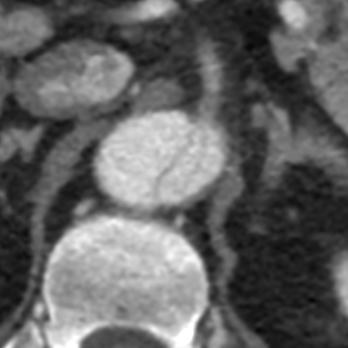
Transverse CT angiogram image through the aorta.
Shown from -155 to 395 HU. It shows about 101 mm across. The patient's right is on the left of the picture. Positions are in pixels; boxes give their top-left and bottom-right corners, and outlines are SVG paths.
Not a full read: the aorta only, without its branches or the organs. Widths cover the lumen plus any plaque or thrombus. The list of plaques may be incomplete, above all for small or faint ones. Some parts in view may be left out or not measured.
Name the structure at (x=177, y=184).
True lumen of the aorta.
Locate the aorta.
x1=98 y1=113 x2=221 y2=204.
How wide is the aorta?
Short axis about 26 mm (oblique cut).
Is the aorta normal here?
Dissection.
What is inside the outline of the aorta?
True lumen: outline M206 126L219 137L221 163L217 174L181 200L149 202V196L158 195L160 178L172 169L176 159L192 149Z, along the left wall, about 250 HU. False lumen: outline M168 113H179L191 125L201 128L196 138L187 139L191 149L159 172L144 203L120 200L105 188V178L98 174L103 143L129 120L144 116H155L157 120Z, on the right side, near 290 HU.